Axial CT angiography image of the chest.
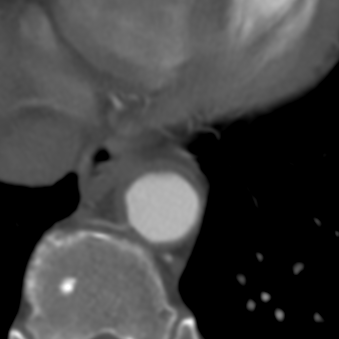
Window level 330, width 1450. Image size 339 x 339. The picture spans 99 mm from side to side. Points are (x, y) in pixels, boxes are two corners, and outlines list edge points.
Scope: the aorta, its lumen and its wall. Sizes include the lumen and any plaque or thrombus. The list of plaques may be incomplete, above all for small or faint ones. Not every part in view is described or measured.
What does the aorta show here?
Descending thoracic aorta: (119, 158)-(203, 242)
- finding: no aneurysm, dissection or stenosis
- size: about 25 mm across
- contrast-filled lumen: (162, 207)
- non-calcified plaque or thrombus: (161, 165), on the anterior side